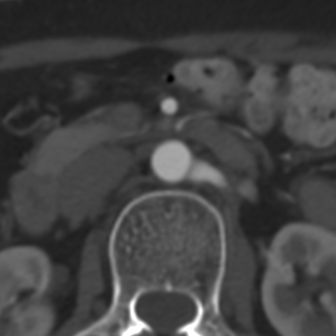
CT angiogram of the abdomen, axial slice.
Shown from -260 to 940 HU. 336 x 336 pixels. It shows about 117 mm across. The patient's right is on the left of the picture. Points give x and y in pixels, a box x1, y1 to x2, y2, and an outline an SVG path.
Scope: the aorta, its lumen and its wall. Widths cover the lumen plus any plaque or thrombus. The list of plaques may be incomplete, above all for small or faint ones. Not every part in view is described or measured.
Findings:
Abdominal aorta x1=152 y1=142 x2=199 y2=181: unremarkable, measuring 17 by 14 mm.
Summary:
Normal aorta here.